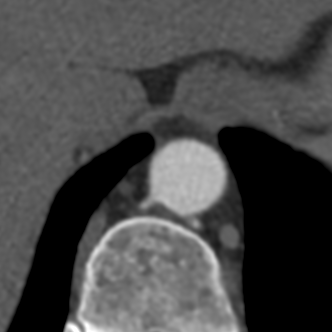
CT angiogram of the aorta, axial slice.
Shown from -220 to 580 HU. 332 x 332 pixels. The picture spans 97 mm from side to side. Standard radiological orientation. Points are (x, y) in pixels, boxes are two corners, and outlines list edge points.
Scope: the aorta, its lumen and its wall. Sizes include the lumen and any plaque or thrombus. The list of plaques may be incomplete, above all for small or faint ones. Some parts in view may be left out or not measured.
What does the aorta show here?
Aorta outline (181, 140) (194, 140) (208, 147) (225, 171) (220, 194) (192, 213) (178, 213) (152, 196) (152, 162) (166, 145): no aneurysm, dissection or stenosis, 22 x 21 mm. Lumen: about 350 HU.